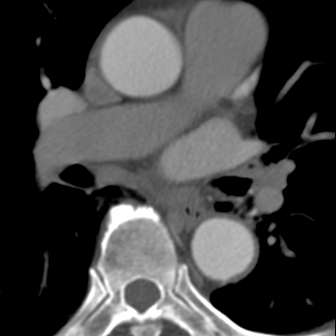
CT angiography of the chest, axial slice.
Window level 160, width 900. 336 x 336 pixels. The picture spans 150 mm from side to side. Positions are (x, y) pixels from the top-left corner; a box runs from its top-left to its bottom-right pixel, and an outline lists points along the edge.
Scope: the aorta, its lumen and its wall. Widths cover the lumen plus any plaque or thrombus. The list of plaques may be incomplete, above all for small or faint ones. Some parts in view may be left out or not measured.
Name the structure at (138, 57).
Contrast-filled lumen of the proximal ascending aorta.
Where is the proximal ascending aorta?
Outline (130, 17) (151, 18) (168, 33) (168, 38) (179, 55) (179, 71) (174, 79) (165, 88) (149, 94) (129, 94) (116, 88) (106, 77) (102, 67) (102, 45) (108, 33).
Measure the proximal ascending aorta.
36 x 34 mm.
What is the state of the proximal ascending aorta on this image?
Slightly wide (borderline), with no dissection or stenosis.
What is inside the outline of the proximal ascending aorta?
Contrast-filled lumen: near 300 HU.
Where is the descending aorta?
Outline (208, 218) (228, 218) (240, 222) (251, 233) (254, 241) (251, 262) (241, 273) (227, 280) (216, 280) (206, 276) (198, 268) (193, 257) (193, 235).
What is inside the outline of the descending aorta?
Contrast-filled lumen: about 330 HU.
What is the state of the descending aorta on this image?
Single lumen, without aneurysm or stenosis.
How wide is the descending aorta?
28 x 28 mm.